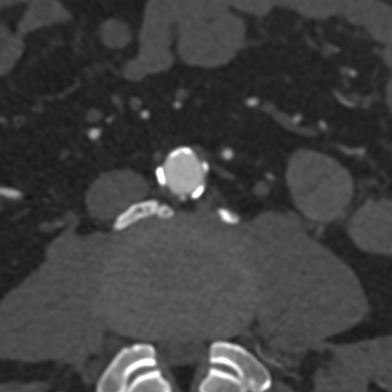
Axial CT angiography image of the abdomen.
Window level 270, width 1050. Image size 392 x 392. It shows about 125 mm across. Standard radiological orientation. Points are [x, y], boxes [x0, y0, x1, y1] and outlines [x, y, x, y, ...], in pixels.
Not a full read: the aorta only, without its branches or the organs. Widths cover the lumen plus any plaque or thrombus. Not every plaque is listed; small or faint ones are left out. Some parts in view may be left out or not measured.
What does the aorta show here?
Abdominal aorta [159, 145, 210, 197]: not aneurysmal, dissected or narrowed, diameter about 17 mm. Patent lumen: outline [178, 156, 197, 158, 205, 172, 202, 182, 176, 194, 169, 188, 167, 162, 176, 162]. Calcified plaque: [159, 172], along the right wall; [198, 192], along the left posterior wall; [205, 166], along the left wall.